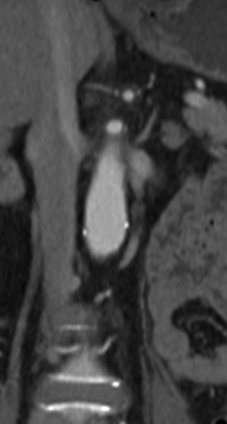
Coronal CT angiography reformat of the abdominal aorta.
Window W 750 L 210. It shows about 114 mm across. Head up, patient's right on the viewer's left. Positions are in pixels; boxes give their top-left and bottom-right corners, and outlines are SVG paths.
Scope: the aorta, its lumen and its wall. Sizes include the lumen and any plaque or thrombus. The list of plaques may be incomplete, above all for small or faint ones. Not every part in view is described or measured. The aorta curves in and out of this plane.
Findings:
Abdominal aorta outline M105 145H121L120 149L125 150L124 159L120 161L121 185L128 190L123 195V202L127 206L124 211L129 224L113 251L95 254L83 232L86 226L85 198L97 176V162Z: not aneurysmal, dissected or narrowed, up to about 20 mm wide on this picture. Wall calcification: (x=125, y=225).
Conclusion:
No aneurysm, dissection or stenosis here. Calcified plaque.